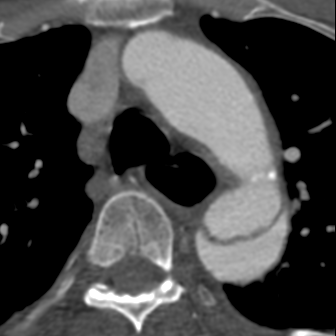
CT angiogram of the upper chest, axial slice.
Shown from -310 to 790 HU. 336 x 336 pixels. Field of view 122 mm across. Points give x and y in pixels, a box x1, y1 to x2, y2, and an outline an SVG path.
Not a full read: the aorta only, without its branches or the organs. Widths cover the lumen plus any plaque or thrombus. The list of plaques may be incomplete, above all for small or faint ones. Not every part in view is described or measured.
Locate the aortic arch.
Outline M163 33L191 39L225 59L246 83L261 113L278 165L287 232L278 257L250 280H218L197 254L196 233L205 213L234 186L236 178L203 143L177 130L155 106L162 79L159 37Z.
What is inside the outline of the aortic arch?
True lumen: outline M163 33L190 39L218 54L239 73L256 99L273 157L274 169L267 177L276 180L281 203L264 225L247 236L208 234L205 213L218 196L238 187L240 180L203 143L177 130L155 106L164 69L159 49Z. False lumen: outline M283 211L287 213V231L280 253L259 276L250 280H218L206 261L199 257L196 237L200 233L210 242L229 244L244 237H255L262 226L271 219L276 220Z, about 420 HU.
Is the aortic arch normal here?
Partly dissected.
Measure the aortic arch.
Cut lengthwise, about 30 mm wide.